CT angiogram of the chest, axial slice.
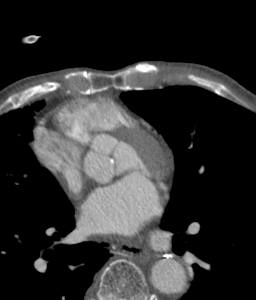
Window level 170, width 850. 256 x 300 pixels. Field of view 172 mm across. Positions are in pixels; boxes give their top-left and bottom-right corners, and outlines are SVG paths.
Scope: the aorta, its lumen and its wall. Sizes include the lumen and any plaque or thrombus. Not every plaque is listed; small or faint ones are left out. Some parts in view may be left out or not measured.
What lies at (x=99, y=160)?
Contrast-filled lumen of the proximal ascending aorta.
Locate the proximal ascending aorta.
Outline M97 135L110 136L129 145L135 151L139 158V162L133 167L121 172L109 173L101 176L89 175L85 171V158L91 149V139Z.
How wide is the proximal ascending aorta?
Short axis about 28 mm (oblique cut).
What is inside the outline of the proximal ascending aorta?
Contrast-filled lumen: near 320 HU.
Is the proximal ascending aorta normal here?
Single lumen, without aneurysm or stenosis.
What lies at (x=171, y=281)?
Contrast-filled lumen of the descending thoracic aorta.
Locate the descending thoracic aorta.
Outline M170 256H174L184 264L188 273V281L186 287L180 294L171 298H163L157 296L150 290L146 281V273L148 267L154 260Z.
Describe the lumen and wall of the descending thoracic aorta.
Contrast-filled lumen: outline M166 258L178 263L183 270L184 283L180 290L166 292L160 290L153 284L155 282L152 279L153 268L158 262Z. Non-calcified plaque or thrombus: (x=159, y=293), nearly circumferential, about 60 HU.
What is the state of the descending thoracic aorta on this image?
Not aneurysmal, dissected or narrowed.
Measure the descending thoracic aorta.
Partly outside the picture.